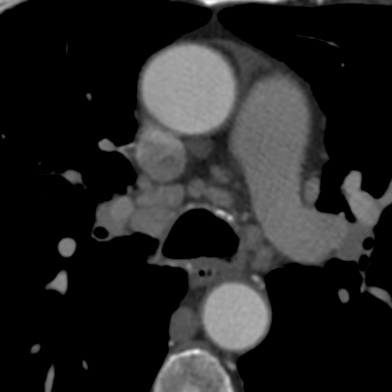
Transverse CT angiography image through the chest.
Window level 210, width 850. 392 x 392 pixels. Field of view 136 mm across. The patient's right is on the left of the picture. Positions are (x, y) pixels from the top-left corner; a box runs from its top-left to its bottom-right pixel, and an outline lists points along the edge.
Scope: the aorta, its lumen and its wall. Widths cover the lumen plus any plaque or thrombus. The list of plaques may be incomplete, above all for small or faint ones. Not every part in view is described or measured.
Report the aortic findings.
Ascending aorta: (144, 48)-(232, 132)
- finding: no aneurysm, dissection or stenosis
- size: measuring 31 by 29 mm
- lumen: about 310 HU
Descending thoracic aorta: (204, 286)-(265, 347)
- finding: no aneurysm, dissection or stenosis
- size: measuring 22 by 21 mm